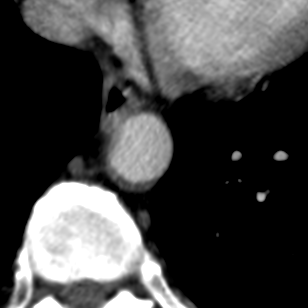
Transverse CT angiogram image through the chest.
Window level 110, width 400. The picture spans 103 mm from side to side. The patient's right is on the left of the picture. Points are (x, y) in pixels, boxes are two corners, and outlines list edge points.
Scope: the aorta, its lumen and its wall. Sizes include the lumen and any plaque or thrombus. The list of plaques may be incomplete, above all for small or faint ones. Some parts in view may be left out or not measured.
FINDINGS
Descending thoracic aorta outline (137, 116) (153, 116) (164, 127) (172, 145) (172, 161) (168, 171) (154, 185) (127, 189) (107, 175) (103, 148) (107, 138) (121, 124): single lumen, without aneurysm or stenosis, about 24 mm across. Lumen: outline (137, 116) (145, 116) (147, 120) (154, 118) (164, 127) (162, 143) (167, 144) (168, 149) (162, 154) (163, 165) (159, 171) (152, 177) (133, 181) (119, 172) (111, 158) (115, 155) (123, 126) (129, 118). Non-calcified plaque or thrombus: outline (117, 128) (121, 128) (122, 133) (110, 163) (119, 174) (133, 182) (152, 178) (167, 166) (168, 171) (154, 185) (127, 189) (107, 175) (103, 148), along the right posterior wall.
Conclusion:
No aneurysm, dissection or stenosis here. Atherosclerosis, with non-calcified plaque or thrombus.